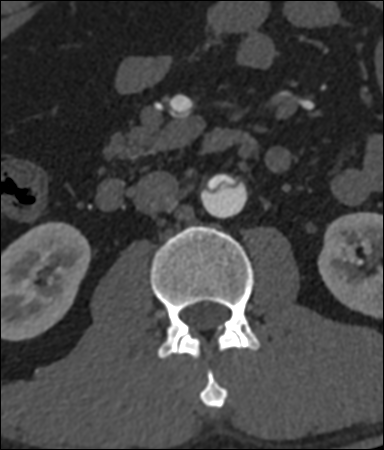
CT angiogram of the abdomen, axial slice.
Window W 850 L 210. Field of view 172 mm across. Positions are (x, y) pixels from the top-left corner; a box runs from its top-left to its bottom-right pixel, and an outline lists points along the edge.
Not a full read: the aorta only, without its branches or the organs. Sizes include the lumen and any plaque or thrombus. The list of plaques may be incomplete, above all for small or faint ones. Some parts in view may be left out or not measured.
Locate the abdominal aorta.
(203, 176)-(245, 216).
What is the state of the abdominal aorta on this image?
Dissection.
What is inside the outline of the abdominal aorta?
True lumen: outline (216, 176) (230, 177) (233, 183) (223, 180) (216, 186) (209, 186) (209, 181), along the anterior wall, near 390 HU. False lumen: (226, 202), about 350 HU.
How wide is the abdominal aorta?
About 19 mm across.